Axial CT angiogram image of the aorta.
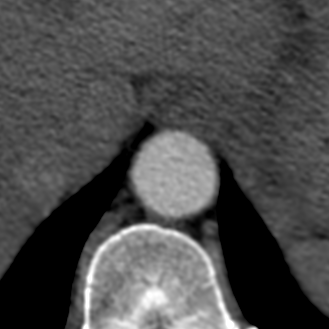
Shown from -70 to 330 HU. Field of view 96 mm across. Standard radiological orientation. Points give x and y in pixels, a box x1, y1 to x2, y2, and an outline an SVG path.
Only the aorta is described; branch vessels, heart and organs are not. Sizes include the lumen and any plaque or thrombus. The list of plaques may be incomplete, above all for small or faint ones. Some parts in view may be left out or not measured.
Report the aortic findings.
[{"segment": "aorta", "location": "x1=133 y1=131 x2=217 y2=216", "finding": "no aneurysm, dissection or stenosis", "size": "25 x 24 mm"}]